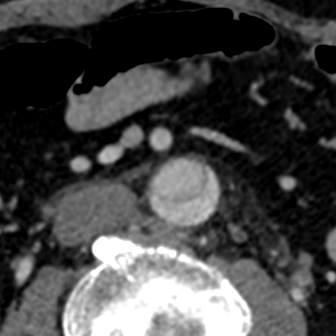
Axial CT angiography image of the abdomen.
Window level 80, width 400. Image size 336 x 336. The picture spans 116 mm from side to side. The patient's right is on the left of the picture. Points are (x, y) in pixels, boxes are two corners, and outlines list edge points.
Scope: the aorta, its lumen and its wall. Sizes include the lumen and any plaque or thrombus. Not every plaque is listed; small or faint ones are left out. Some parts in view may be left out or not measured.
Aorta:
Abdominal aorta (151, 160)-(218, 225): dissection, with two lumens, measuring 23 by 22 mm. True lumen: outline (177, 160) (200, 166) (203, 175) (201, 196) (183, 192) (167, 200) (155, 189) (153, 182) (161, 170), on the anterior side. False lumen: outline (210, 177) (216, 180) (218, 196) (214, 209) (202, 221) (189, 225) (168, 222) (153, 208) (151, 195) (154, 191) (160, 194) (161, 201) (177, 203) (183, 195) (196, 201) (207, 190), on the posterior side, about 150 HU.
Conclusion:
Dissection of the abdominal aorta.